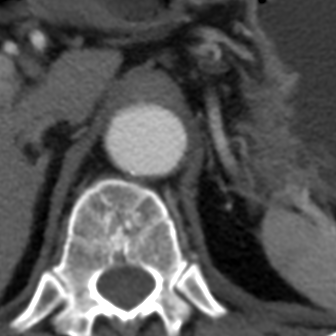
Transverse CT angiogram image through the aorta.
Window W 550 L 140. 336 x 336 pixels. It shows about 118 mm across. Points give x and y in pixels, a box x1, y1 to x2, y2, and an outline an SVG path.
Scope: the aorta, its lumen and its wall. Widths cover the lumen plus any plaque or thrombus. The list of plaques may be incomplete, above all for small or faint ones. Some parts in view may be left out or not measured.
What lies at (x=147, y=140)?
Patent lumen of the aorta.
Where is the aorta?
Outline M134 106H158L168 110L184 130L182 154L166 172L137 174L120 166L108 148L112 120Z.
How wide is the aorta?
Diameter about 26 mm.
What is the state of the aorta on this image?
Mildly dilated; no dissection or stenosis.
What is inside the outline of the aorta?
Patent lumen: about 250 HU.